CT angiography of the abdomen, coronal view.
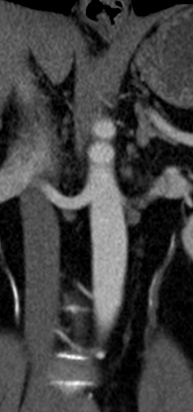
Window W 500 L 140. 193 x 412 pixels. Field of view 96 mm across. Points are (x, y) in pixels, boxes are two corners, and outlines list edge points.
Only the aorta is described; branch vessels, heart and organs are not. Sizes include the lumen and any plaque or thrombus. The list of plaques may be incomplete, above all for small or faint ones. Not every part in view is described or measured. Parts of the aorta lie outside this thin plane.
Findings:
Abdominal aorta (79, 141)-(125, 326): not aneurysmal, dissected or narrowed, up to about 16 mm wide on this picture.
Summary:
No aneurysm, dissection or stenosis here.